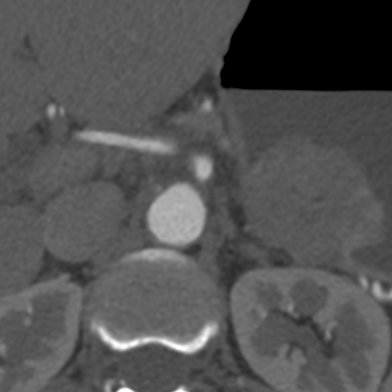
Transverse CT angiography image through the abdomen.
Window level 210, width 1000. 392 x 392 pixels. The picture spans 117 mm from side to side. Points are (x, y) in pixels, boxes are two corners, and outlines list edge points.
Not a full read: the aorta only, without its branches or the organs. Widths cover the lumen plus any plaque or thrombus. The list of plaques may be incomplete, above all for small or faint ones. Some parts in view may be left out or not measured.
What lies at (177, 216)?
Contrast-filled lumen of the abdominal aorta.
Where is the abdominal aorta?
Outline (176, 184) (190, 186) (204, 207) (206, 229) (187, 246) (160, 241) (149, 227) (151, 204).
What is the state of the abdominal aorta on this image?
No aneurysm, dissection or stenosis.
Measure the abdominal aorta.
Diameter about 18 mm.
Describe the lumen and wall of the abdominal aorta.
Contrast-filled lumen: near 380 HU.